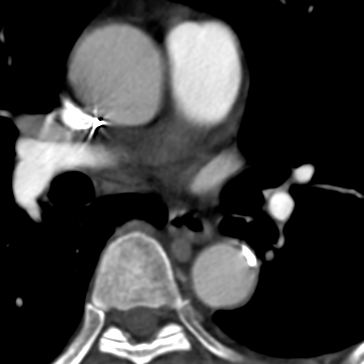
Axial CT angiogram image of the chest.
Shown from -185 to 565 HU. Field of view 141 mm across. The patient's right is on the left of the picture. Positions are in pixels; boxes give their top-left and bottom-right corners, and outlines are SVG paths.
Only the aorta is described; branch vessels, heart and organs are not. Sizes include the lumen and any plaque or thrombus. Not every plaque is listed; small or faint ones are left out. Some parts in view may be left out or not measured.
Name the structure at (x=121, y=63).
Patent lumen of the ascending aorta.
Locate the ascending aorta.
Outline M108 26L133 28L147 40L159 58L157 103L154 111L142 122L108 119L94 107L92 90L87 80L77 72V50L82 42L95 31Z.
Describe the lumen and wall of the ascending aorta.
Patent lumen: near 270 HU.
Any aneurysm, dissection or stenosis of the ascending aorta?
No dissection or stenosis seen; the true width is hard to judge on this cut.
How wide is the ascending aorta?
About 30 mm wide, cut at a slant.
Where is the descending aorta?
Outline M228 240L242 241L254 253L256 285L253 294L240 305H209L196 292L193 268L203 252L216 243Z.
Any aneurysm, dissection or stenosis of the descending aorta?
Single lumen, without aneurysm or stenosis.
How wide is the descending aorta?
27 x 25 mm.
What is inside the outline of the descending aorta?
Patent lumen: outline M229 244L238 251L237 268L253 271L254 277L246 294L235 303L209 305L196 292L193 268L203 252L216 245Z, about 300 HU. Calcified plaque: (x=251, y=259), along the left anterior wall.